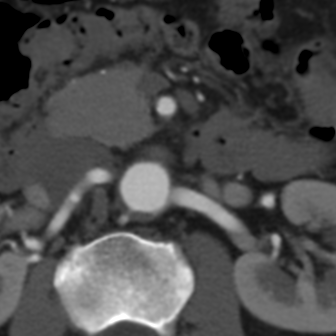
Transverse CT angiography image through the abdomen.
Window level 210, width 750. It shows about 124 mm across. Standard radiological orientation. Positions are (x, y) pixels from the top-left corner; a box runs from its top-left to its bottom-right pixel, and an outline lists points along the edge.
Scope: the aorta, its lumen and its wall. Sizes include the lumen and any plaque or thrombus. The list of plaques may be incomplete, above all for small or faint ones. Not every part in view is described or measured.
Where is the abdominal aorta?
Outline (139, 162) (159, 164) (169, 177) (170, 199) (157, 212) (132, 210) (121, 195) (124, 174).
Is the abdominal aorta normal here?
No aneurysm, dissection or stenosis.
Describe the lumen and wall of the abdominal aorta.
Patent lumen: near 360 HU.
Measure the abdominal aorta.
About 19 mm across.